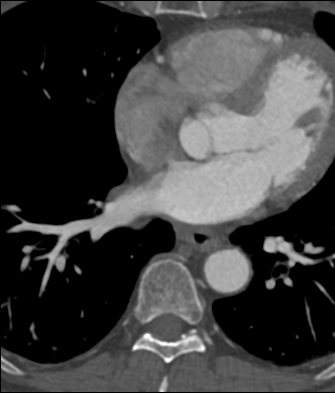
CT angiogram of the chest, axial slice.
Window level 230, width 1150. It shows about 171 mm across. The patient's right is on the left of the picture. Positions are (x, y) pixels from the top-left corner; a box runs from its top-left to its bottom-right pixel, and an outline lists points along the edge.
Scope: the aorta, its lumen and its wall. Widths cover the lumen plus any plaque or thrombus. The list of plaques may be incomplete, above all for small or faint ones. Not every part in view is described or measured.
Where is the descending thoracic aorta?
Outline (228, 249) (236, 249) (247, 260) (248, 278) (236, 290) (219, 291) (208, 283) (204, 265) (211, 254).
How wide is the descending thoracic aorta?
Diameter about 23 mm.
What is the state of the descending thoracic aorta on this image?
No aneurysm, dissection or stenosis.
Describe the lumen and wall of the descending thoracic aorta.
Contrast-filled lumen: about 420 HU.